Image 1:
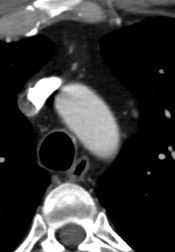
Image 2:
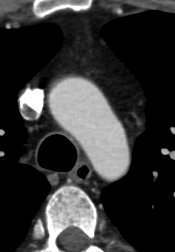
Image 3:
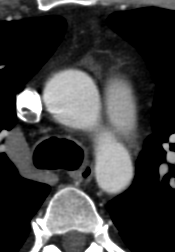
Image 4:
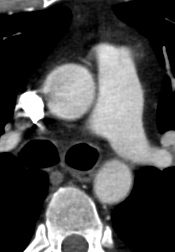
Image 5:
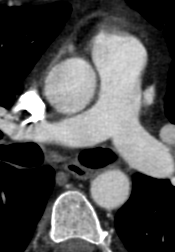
Consecutive axial CT images running from head to feet.
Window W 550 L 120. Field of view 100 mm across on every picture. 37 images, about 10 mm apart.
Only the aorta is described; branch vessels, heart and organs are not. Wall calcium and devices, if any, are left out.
Images 1 to 5: ascending aorta, aortic arch and descending aorta.
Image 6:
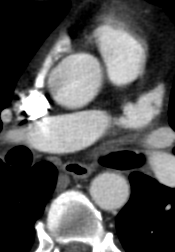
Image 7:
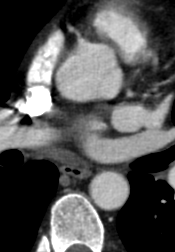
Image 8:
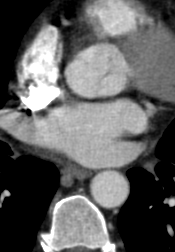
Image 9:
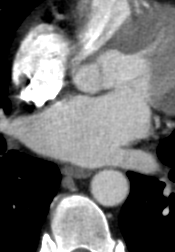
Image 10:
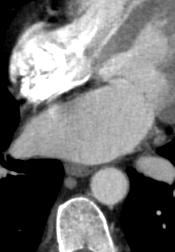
Images 6 to 10: ascending aorta and descending aorta.
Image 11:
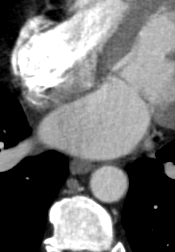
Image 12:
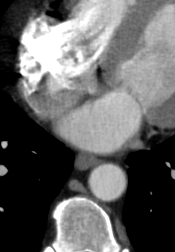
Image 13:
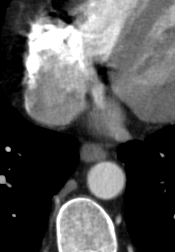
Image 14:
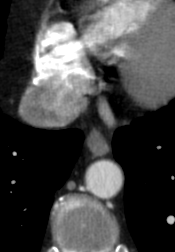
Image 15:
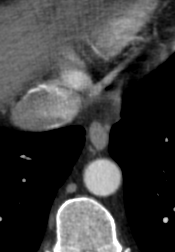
Images 11 to 15: descending aorta.
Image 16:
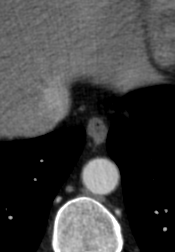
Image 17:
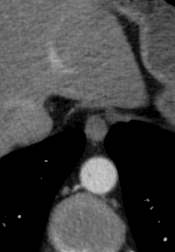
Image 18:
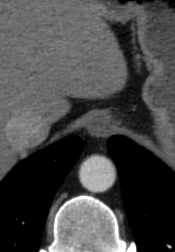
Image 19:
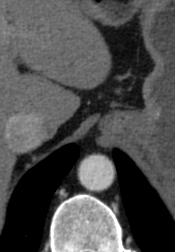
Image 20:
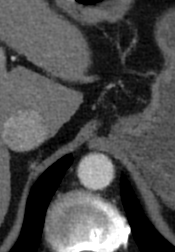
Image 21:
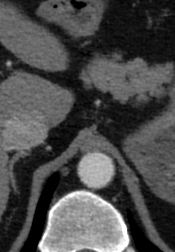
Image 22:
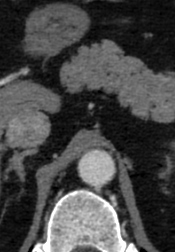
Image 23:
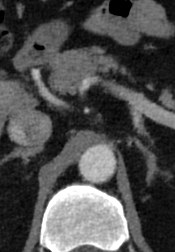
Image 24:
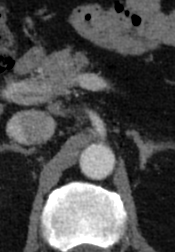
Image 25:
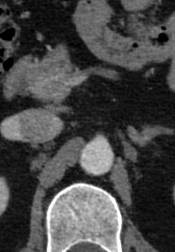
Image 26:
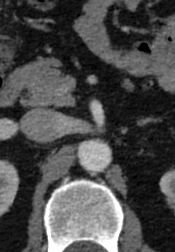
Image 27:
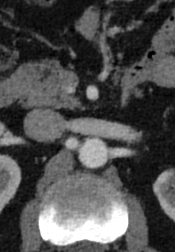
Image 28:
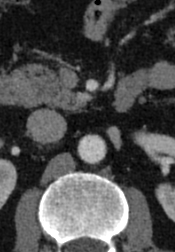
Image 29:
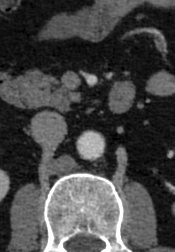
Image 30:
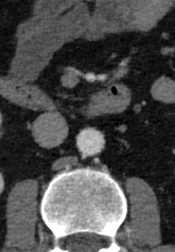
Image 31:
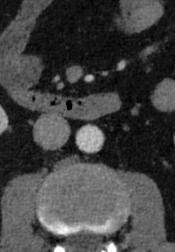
Images 28 to 31: abdominal aorta.
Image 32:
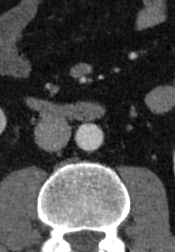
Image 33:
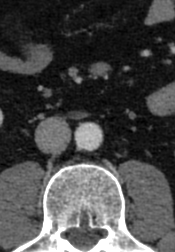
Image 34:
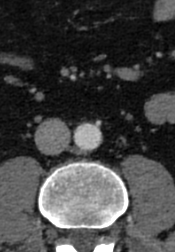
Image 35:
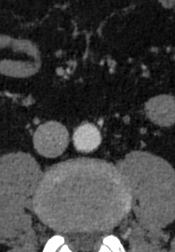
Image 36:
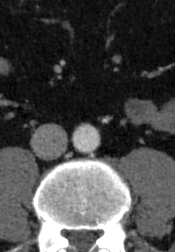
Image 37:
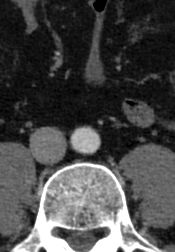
Images 32 to 37: abdominal aorta and aortic bifurcation.
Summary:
Contrast-enhanced, arterial phase. The aortic blood measures about 240 HU. Normal aorta of an adult under 30.